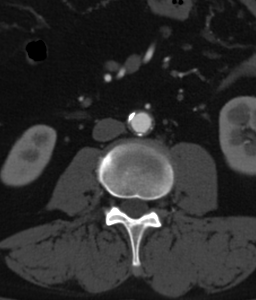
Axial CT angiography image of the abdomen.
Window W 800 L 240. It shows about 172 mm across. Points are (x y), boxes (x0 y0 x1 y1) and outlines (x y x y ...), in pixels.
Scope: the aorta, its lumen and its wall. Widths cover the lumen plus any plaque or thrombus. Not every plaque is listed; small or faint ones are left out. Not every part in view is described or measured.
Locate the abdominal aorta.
(128 110 153 135).
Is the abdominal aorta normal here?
Single lumen, without aneurysm or stenosis.
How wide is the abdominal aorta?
18 x 17 mm.
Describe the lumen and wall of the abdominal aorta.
Contrast-filled lumen: outline (140 112 146 113 151 119 150 127 143 134 135 131 131 125 131 120), about 380 HU. Wall calcification: (131 116), along the right anterior wall.